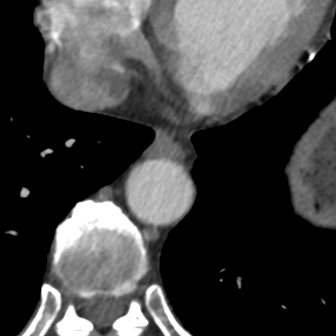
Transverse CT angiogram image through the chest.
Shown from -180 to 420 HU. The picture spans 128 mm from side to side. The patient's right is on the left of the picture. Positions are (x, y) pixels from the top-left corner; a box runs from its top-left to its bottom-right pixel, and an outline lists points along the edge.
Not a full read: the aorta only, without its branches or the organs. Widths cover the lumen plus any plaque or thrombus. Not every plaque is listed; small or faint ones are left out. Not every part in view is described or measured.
Findings:
Descending aorta (125, 160)-(193, 222): single lumen, without aneurysm or stenosis, diameter about 25 mm.
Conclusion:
No aneurysm, dissection or stenosis here.